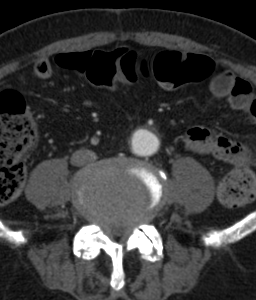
CT angiography of the abdomen, axial slice.
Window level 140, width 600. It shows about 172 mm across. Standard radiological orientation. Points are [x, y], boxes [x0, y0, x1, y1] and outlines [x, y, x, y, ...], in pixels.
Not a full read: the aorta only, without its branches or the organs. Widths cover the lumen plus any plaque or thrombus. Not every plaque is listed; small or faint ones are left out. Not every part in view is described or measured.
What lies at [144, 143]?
Patent lumen of the abdominal aorta.
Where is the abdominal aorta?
[129, 126, 159, 155].
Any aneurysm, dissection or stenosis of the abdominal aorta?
Not aneurysmal, dissected or narrowed.
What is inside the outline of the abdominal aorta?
Patent lumen: outline [141, 129, 153, 134, 158, 141, 155, 151, 147, 155, 141, 155, 134, 152, 132, 147, 133, 135, 136, 131]. Non-calcified plaque or thrombus: outline [138, 126, 152, 127, 153, 131, 157, 131, 159, 138, 158, 139, 150, 131, 141, 128, 136, 130, 131, 140, 129, 140, 131, 131], on the anterior side, about 30 HU.
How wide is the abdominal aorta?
Measuring 22 by 20 mm.